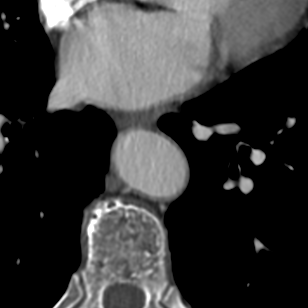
CT angiogram of the chest, axial slice.
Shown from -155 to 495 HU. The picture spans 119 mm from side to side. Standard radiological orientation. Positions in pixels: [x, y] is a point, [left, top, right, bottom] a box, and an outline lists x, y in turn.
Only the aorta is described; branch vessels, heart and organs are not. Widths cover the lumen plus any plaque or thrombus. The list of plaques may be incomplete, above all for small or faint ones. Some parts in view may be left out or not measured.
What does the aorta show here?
[{"segment": "descending aorta", "location": "[116, 131, 184, 196]", "finding": "single lumen, without aneurysm or stenosis", "size": "about 22 mm wide, cut at a slant", "patent lumen": "about 250 HU"}]